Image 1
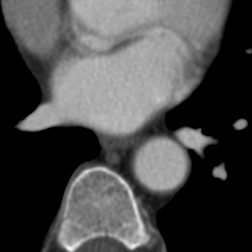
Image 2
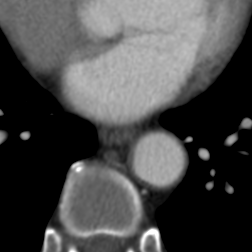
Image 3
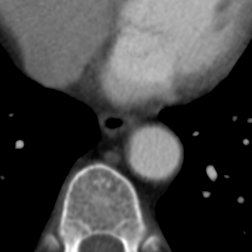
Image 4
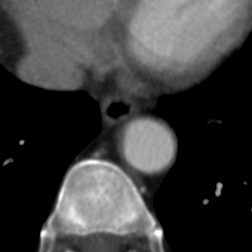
Axial CT angiogram series of the aorta from top to bottom.
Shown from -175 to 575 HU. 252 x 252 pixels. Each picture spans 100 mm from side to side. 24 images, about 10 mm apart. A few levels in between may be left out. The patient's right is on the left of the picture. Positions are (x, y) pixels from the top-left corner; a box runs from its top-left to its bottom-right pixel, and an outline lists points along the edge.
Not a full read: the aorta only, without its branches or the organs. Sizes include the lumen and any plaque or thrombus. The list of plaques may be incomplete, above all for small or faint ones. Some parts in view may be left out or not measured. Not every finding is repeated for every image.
Image 4. Descending aorta outline (137, 120) (157, 123) (170, 134) (170, 159) (157, 170) (141, 170) (125, 156) (125, 132): unremarkable, diameter about 20 mm.
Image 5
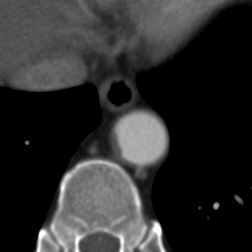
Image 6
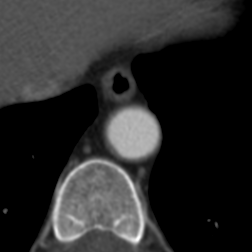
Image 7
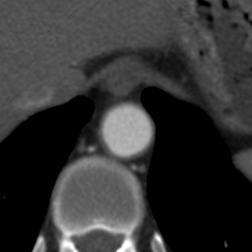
Image 5. Descending aorta outline (132, 113) (146, 113) (153, 117) (165, 132) (165, 147) (161, 155) (148, 163) (127, 160) (118, 144) (118, 122): normal, 21 x 19 mm.
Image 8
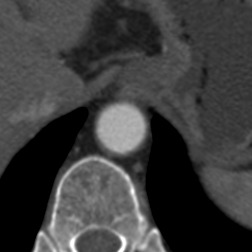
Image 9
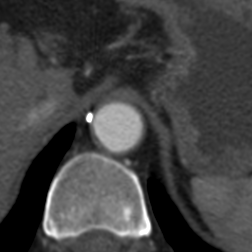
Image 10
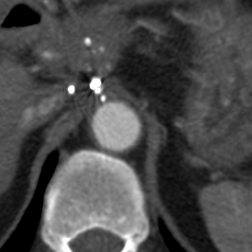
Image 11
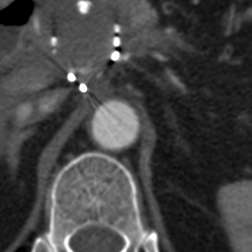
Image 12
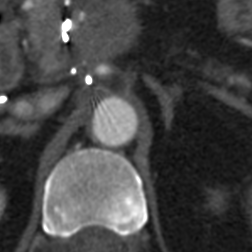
Image 10. Aorta outline (114, 103) (122, 103) (129, 108) (139, 123) (138, 134) (123, 149) (103, 146) (93, 131) (95, 113) (103, 105): unremarkable, about 19 mm across.
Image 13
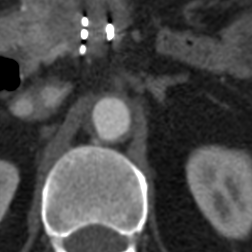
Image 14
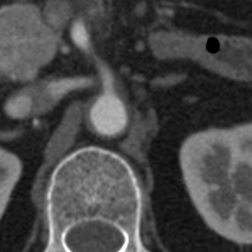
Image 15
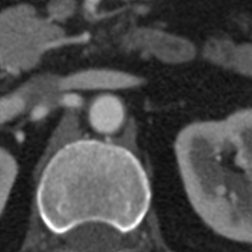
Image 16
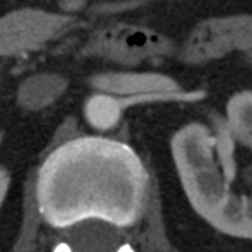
Image 15. Abdominal aorta outline (101, 96) (113, 96) (121, 105) (121, 122) (112, 131) (98, 131) (91, 124) (91, 107): unremarkable, 15 x 13 mm.
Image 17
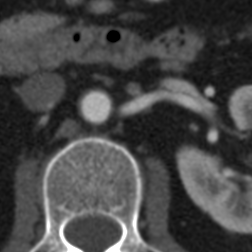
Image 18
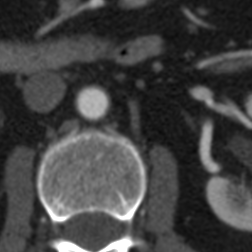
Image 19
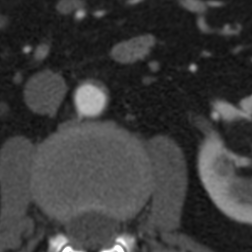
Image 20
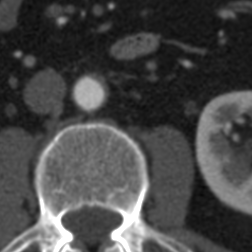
Image 19. Abdominal aorta outline (83, 85) (95, 86) (104, 95) (104, 104) (95, 114) (81, 114) (78, 111) (76, 92): unremarkable, diameter about 12 mm.
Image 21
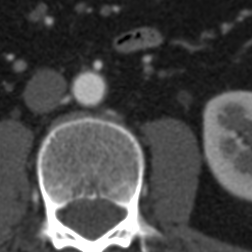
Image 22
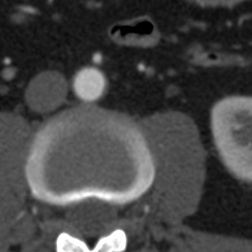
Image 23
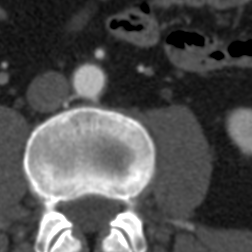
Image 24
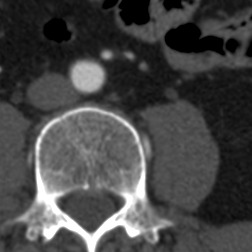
Image 21. Abdominal aorta outline (85, 73) (94, 73) (102, 80) (102, 95) (93, 104) (85, 104) (75, 96) (75, 81): normal, measuring 13 by 11 mm.
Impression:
No aneurysm, dissection or stenosis on these images.